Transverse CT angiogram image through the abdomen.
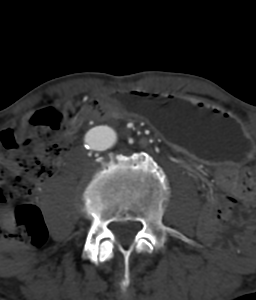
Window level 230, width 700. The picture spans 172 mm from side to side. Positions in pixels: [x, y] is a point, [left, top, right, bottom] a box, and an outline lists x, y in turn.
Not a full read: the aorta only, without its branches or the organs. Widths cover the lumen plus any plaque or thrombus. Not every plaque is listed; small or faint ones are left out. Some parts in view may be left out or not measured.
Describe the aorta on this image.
Abdominal aorta outline [99, 126, 110, 128, 114, 132, 115, 139, 104, 149, 88, 148, 85, 141, 86, 134, 91, 129]: not aneurysmal, dissected or narrowed, about 16 mm wide, cut at a slant. Wall calcification: [87, 146], along the right posterior wall.